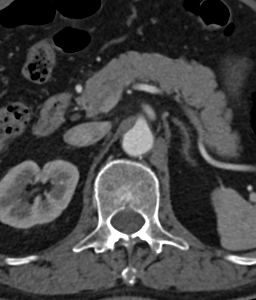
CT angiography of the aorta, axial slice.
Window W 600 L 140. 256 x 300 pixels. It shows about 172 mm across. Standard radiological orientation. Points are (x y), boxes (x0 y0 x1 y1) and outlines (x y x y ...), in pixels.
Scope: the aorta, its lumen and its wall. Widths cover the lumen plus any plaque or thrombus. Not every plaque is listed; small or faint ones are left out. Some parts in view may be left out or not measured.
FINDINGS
Aorta outline (138 127 147 127 149 129 152 142 151 146 140 155 134 155 130 154 124 148 123 141 126 133): single lumen, without aneurysm or stenosis, 21 x 18 mm. Patent lumen: about 260 HU.
Impression:
No aneurysm, dissection or stenosis here.